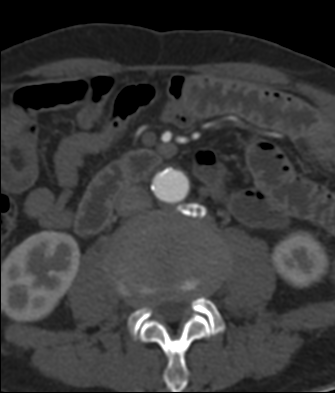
CT angiography of the abdomen, axial slice.
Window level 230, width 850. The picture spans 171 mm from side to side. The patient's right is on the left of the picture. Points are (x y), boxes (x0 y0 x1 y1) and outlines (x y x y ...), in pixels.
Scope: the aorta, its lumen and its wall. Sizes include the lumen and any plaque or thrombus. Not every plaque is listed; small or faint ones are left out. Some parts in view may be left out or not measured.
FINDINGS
Abdominal aorta (149 165 186 201): single lumen, without aneurysm or stenosis, measuring 19 by 18 mm. Patent lumen: near 370 HU. Wall calcification: (153 187), along the right wall; (166 171), along the anterior wall.
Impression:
No aneurysm, dissection or stenosis here. Atherosclerosis, with aortic wall calcification.